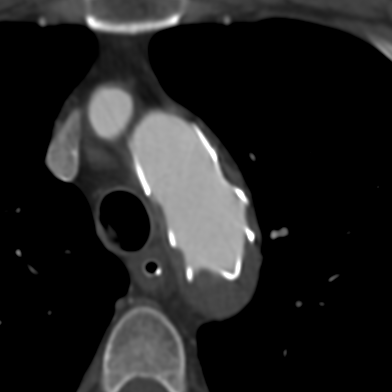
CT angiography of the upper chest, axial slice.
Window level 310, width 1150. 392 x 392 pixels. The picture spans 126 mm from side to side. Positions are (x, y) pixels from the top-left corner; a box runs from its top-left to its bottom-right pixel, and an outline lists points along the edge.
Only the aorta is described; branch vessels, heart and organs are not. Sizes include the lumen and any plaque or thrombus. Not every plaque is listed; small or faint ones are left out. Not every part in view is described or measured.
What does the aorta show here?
[{"segment": "aortic arch", "location": "outline (153, 110) (183, 118) (189, 124) (191, 143) (207, 157) (219, 159) (241, 195) (253, 205) (260, 280) (249, 302) (239, 312) (224, 316) (203, 314) (176, 281) (174, 262) (161, 237) (159, 199) (149, 181) (134, 175) (128, 148) (132, 118)", "finding": "dissected, with a true and a false lumen", "size": "cut lengthwise, about 30 mm wide", "true lumen": "outline (153, 110) (187, 122) (187, 146) (204, 160) (211, 178) (224, 177) (245, 206) (239, 237) (243, 258) (230, 256) (221, 277) (184, 263) (178, 237) (165, 226) (157, 183) (149, 169) (132, 159) (128, 139)", "false lumen": "outline (254, 237) (258, 238) (260, 251) (260, 280) (249, 302) (232, 314) (203, 314) (180, 289) (169, 250) (177, 249) (181, 253) (187, 280) (202, 271) (234, 280) (242, 272) (244, 243); (252, 219)"}]